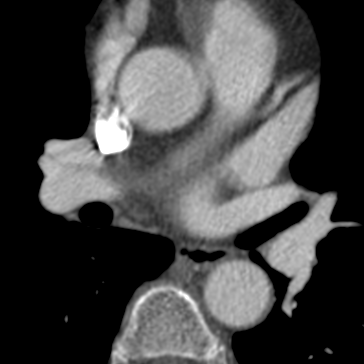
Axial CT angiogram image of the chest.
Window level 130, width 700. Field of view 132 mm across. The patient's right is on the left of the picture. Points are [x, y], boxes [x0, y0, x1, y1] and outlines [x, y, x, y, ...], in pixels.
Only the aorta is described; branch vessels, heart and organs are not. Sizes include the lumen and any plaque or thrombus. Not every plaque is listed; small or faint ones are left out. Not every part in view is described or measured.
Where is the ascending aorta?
[117, 49, 204, 129].
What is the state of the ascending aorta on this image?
Single lumen, without aneurysm or stenosis.
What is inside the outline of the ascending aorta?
Lumen: about 240 HU.
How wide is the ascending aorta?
Measuring 32 by 29 mm.
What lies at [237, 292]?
Lumen of the descending aorta.
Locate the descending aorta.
[205, 260, 269, 324].
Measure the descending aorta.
About 24 mm across.
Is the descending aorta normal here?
Unremarkable.
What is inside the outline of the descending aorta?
Lumen: near 250 HU.